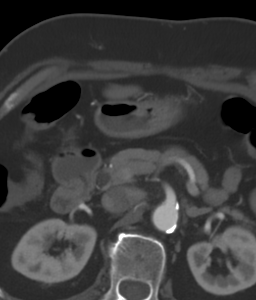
Axial CT angiography image of the aorta.
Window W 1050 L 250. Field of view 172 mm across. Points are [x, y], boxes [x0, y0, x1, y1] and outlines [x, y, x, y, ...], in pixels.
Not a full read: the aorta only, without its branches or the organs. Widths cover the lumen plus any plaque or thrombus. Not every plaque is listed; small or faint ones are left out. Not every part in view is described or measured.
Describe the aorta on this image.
Aorta [151, 201, 180, 233]: single lumen, without aneurysm or stenosis, measuring 23 by 20 mm. Contrast-filled lumen: outline [163, 202, 169, 202, 174, 205, 173, 207, 178, 213, 178, 218, 176, 222, 171, 221, 166, 225, 166, 228, 160, 230, 154, 224, 152, 216, 155, 209]. Wall calcification: [170, 230], along the posterior wall; [177, 207], along the left anterior wall.